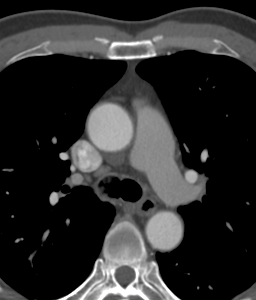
Axial CT angiogram image of the chest.
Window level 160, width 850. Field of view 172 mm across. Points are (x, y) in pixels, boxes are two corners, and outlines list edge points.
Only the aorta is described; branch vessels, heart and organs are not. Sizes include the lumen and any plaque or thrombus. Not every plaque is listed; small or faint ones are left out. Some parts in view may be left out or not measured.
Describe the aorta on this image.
Ascending aorta outline (104, 104) (113, 104) (120, 107) (127, 114) (131, 122) (131, 137) (120, 149) (101, 149) (90, 137) (88, 130) (89, 118) (96, 108): no aneurysm, dissection or stenosis, diameter about 31 mm. Patent lumen: near 320 HU.
Descending aorta outline (160, 212) (172, 213) (180, 223) (180, 237) (178, 241) (169, 248) (155, 247) (148, 239) (146, 232) (150, 219): single lumen, without aneurysm or stenosis, 25 x 24 mm. Patent lumen: near 310 HU.